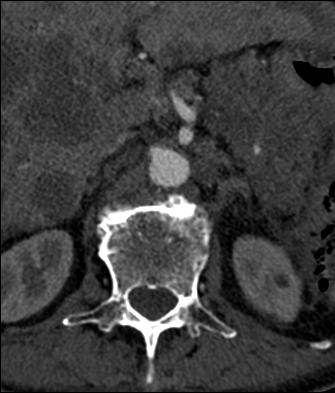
CT angiogram of the abdomen, axial slice.
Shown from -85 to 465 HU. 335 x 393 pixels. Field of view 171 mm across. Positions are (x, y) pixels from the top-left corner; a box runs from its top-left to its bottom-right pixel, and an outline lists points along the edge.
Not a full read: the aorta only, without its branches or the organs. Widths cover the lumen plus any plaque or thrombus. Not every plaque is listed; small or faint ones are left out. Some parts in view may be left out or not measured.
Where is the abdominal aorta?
(151, 149)-(188, 185).
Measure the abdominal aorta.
Diameter about 19 mm.
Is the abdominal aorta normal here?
Not aneurysmal, dissected or narrowed.
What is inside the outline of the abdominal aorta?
Patent lumen: about 250 HU.